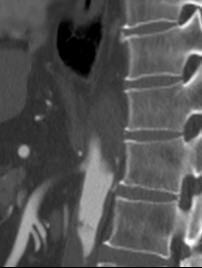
CT angiography of the abdomen, sagittal view.
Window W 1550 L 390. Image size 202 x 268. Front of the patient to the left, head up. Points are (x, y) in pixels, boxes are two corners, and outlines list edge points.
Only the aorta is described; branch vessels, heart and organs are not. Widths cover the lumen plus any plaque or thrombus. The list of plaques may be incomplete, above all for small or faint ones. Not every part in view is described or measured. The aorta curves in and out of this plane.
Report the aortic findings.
Aorta from the diaphragm to the abdominal part outline (105, 102) (117, 109) (118, 171) (112, 175) (111, 197) (100, 223) (99, 235) (94, 237) (91, 263) (64, 265) (85, 181) (82, 165) (87, 160) (87, 132) (96, 120) (96, 108): non-enhancing wall thickening beside a narrowed lumen. Lumen: (96, 186), about 610 HU. Wall thickening: outline (76, 218) (82, 222) (77, 228) (77, 233) (81, 240) (83, 255) (86, 256) (92, 251) (93, 257) (90, 263) (65, 265) (65, 253) (70, 247) (71, 231); outline (106, 102) (110, 102) (117, 109) (120, 155) (114, 161) (114, 165) (118, 168) (116, 173) (107, 169) (106, 163) (101, 159) (98, 144) (94, 140) (89, 143) (87, 135) (96, 120) (96, 108) (103, 106); (107, 199).